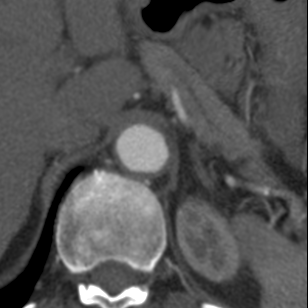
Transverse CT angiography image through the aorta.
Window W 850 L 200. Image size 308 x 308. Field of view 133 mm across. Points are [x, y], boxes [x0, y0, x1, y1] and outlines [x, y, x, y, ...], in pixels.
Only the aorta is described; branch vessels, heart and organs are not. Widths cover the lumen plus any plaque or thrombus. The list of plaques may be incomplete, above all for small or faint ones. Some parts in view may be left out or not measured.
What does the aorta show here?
Aorta: [118, 125, 166, 170]
- finding: no aneurysm, dissection or stenosis
- size: about 21 mm across
- contrast-filled lumen: near 340 HU